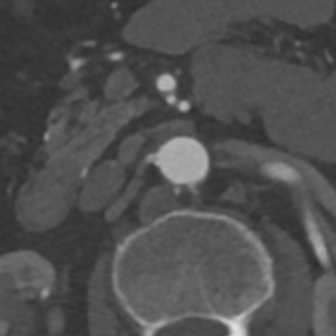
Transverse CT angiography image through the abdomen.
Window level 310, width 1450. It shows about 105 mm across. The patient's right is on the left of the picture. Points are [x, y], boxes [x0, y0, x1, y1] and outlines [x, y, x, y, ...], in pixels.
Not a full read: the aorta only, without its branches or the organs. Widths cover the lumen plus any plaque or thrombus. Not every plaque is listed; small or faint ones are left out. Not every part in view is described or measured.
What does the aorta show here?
Abdominal aorta [154, 136, 208, 186]: single lumen, without aneurysm or stenosis, about 17 mm across. Lumen: about 520 HU.